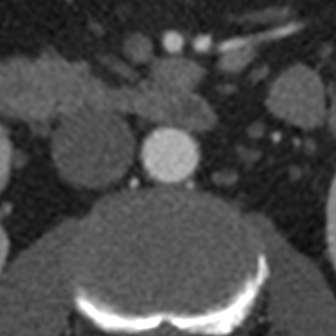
Axial CT angiogram image of the abdomen.
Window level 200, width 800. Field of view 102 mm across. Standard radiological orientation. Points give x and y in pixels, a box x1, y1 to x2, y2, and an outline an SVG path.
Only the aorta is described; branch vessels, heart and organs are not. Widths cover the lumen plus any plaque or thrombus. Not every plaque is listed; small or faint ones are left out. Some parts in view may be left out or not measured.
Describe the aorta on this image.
Abdominal aorta x1=143 y1=129 x2=195 y2=181: no aneurysm, dissection or stenosis, measuring 16 by 16 mm. Lumen: near 330 HU.